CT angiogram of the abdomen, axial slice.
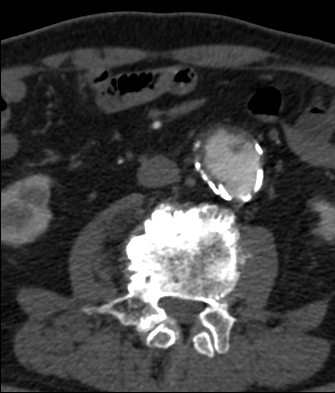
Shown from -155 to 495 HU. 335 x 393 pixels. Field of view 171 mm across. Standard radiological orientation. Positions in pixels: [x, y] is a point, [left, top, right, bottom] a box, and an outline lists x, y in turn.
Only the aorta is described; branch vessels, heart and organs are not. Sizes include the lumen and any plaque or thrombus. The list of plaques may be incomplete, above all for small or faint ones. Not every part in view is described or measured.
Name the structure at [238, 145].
Non-calcified plaque or thrombus in the abdominal aorta.
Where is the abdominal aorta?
[194, 126, 262, 201].
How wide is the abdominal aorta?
Short axis about 33 mm (oblique cut).
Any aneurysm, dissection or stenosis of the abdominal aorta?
Aneurysm.
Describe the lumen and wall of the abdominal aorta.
Contrast-filled lumen: [235, 169], near 250 HU. Non-calcified plaque or thrombus: outline [217, 126, 235, 127, 249, 141, 244, 144, 243, 150, 234, 154, 227, 145, 237, 139, 231, 139, 229, 135, 223, 133, 215, 135, 205, 145, 208, 158, 205, 161, 209, 169, 206, 172, 201, 168, 202, 163, 197, 160, 197, 149, 203, 142, 200, 138, 208, 130], along the anterior wall. Calcified plaque: [225, 195], along the right posterior wall; [258, 184], along the left posterior wall; [259, 150], along the left anterior wall.